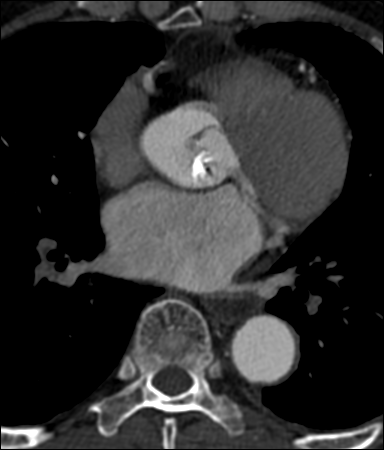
Transverse CT angiogram image through the chest.
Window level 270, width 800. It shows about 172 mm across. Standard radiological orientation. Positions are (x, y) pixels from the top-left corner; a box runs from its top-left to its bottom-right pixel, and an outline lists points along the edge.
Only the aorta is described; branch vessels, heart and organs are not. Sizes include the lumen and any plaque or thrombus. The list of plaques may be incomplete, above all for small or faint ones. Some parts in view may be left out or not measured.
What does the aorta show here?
[{"segment": "descending aorta", "location": "outline (259, 317) (277, 320) (287, 329) (293, 342) (290, 365) (273, 380) (251, 380) (240, 371) (234, 360) (233, 345) (237, 333) (250, 320)", "finding": "not aneurysmal, dissected or narrowed", "size": "measuring 29 by 27 mm", "contrast-filled lumen": "near 380 HU"}]